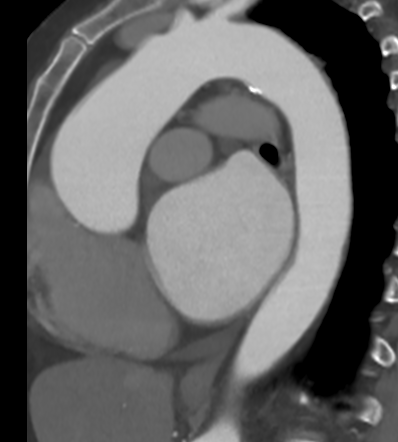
CT angiogram, oblique sagittal view along the aortic arch.
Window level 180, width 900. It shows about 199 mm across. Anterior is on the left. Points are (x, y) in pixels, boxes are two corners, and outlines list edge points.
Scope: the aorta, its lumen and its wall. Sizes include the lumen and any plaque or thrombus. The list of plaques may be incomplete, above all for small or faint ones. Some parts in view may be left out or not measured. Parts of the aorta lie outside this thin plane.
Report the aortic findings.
Aorta from the ascending part to the descending thoracic part (53, 19)-(348, 375): mild dilatation in the ascending part, up to about 42 mm wide on this picture. Wall calcification: (252, 89).